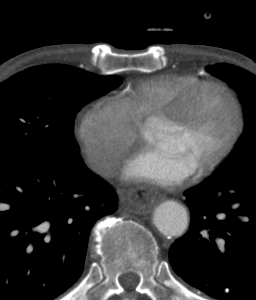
Axial CT angiogram image of the chest.
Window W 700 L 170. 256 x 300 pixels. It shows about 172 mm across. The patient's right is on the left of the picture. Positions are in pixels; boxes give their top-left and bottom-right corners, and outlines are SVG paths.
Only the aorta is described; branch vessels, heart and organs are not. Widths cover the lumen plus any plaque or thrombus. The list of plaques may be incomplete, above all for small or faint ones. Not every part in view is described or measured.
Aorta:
Descending thoracic aorta outline M167 199L179 202L185 208L189 218L186 230L180 236L172 239H166L160 236L154 230L150 220L153 208L159 202Z: not aneurysmal, dissected or narrowed, diameter about 26 mm. Contrast-filled lumen: outline M166 201H173L179 204L186 212L187 222L180 234L167 236L161 232L154 223L153 219L156 208Z, near 300 HU.
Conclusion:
No aneurysm, dissection or stenosis here.